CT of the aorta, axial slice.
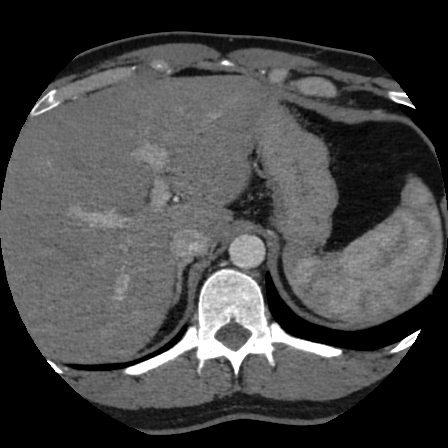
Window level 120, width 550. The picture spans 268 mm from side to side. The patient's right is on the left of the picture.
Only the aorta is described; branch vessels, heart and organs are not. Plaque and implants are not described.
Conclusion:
Arterial phase. Attenuation in the aorta is near 200 HU. Normal aorta.